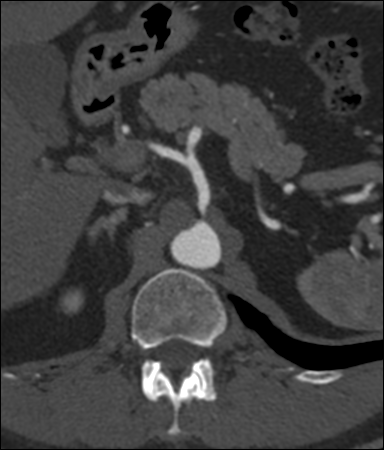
CT angiography of the aorta, axial slice.
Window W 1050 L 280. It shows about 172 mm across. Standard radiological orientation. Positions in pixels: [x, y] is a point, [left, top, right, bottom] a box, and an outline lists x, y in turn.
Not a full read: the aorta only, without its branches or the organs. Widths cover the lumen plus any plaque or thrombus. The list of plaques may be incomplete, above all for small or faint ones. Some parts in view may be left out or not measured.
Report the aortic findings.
Aorta: [174, 224, 218, 264]
- finding: single lumen, without aneurysm or stenosis
- size: about 19 mm across